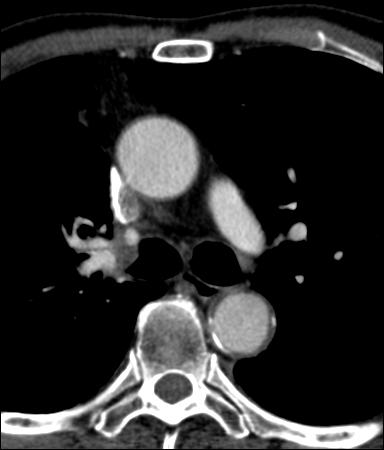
CT angiogram of the chest, axial slice.
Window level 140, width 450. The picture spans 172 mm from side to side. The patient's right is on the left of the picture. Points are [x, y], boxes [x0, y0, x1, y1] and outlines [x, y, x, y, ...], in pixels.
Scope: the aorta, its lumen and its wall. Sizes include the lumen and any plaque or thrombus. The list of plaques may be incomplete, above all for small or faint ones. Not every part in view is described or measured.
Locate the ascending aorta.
[119, 119, 195, 197].
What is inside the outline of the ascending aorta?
Contrast-filled lumen: near 230 HU.
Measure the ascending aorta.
Measuring 36 by 34 mm.
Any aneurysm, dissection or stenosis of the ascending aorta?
Borderline calibre; not dissected or narrowed.
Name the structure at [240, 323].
Contrast-filled lumen of the descending aorta.
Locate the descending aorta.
[204, 288, 275, 357].
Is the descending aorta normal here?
Mildly dilated; no dissection or stenosis.
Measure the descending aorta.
Diameter about 32 mm.
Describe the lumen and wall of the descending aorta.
Contrast-filled lumen: outline [236, 294, 253, 296, 262, 302, 266, 309, 266, 333, 260, 344, 251, 351, 228, 350, 226, 346, 222, 346, 209, 325, 222, 302, 228, 296], near 210 HU. Non-calcified plaque or thrombus: outline [228, 288, 246, 288, 251, 290, 252, 294, 231, 293, 216, 308, 214, 315, 204, 317, 209, 301, 217, 293], along the right anterior wall; outline [267, 327, 273, 329, 272, 338, 260, 353, 250, 357, 229, 356, 230, 351, 250, 353, 255, 350, 266, 337], on the left posterior side. Calcified plaque: [216, 340], on the right posterior side.